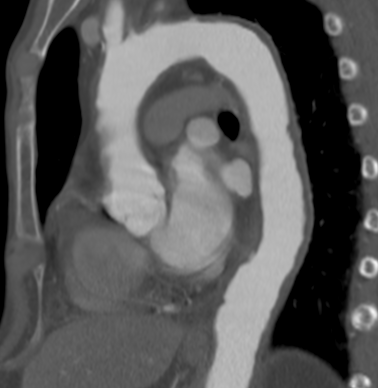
CT angiogram, oblique sagittal view along the aortic arch.
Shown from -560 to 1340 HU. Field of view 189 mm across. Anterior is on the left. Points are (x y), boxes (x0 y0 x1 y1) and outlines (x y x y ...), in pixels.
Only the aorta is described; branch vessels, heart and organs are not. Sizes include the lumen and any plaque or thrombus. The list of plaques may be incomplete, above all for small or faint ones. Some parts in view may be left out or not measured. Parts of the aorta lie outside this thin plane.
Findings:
Aorta from the ascending part to the diaphragm (90 18 311 387): not aneurysmal, dissected or narrowed, greatest width here about 30 mm. Non-calcified plaque or thrombus: outline (101 60 103 62 99 69 95 98 95 107 98 112 95 127 100 135 100 144 92 145 91 124 93 119 91 114 93 111 91 109 93 106 90 104 90 93 93 91 91 79 94 77 97 63); outline (228 18 236 18 238 22 254 23 264 32 275 48 273 52 253 30 239 25 237 21 229 22); outline (290 119 293 121 295 139 301 150 304 174 307 176 304 181 297 169 294 145 287 129).
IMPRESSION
No aneurysm, dissection or stenosis here. Non-calcified plaque or thrombus.